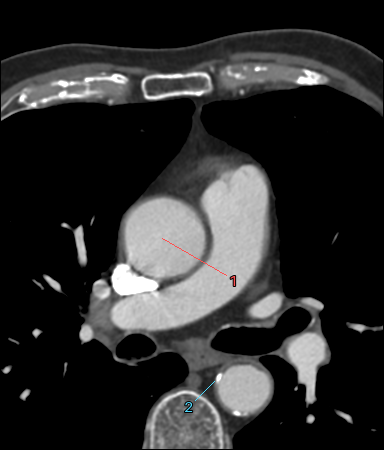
CT angiogram of the chest, axial slice.
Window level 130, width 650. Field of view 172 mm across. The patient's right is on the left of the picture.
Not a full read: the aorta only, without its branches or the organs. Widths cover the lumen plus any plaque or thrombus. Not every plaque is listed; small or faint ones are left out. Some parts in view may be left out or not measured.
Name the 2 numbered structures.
1. Lumen of the proximal ascending aorta.
2. Wall calcification in the descending aorta.
Borderline calibre of the proximal ascending aorta. Atherosclerosis, with calcified and non-calcified wall material.